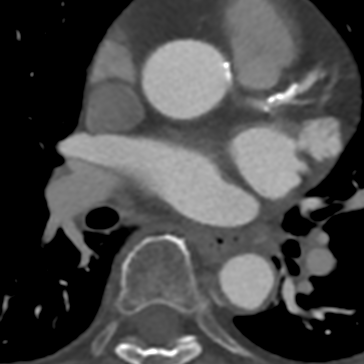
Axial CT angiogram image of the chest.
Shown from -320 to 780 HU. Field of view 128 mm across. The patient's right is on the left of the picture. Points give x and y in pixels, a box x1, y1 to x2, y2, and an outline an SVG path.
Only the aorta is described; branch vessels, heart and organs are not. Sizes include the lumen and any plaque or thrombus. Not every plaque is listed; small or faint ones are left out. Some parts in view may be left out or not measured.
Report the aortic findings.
Proximal ascending aorta x1=142 y1=39 x2=233 y2=118: single lumen, without aneurysm or stenosis, 32 x 28 mm. Calcified plaque: (x=226, y=65), on the left side.
Descending aorta x1=215 y1=253 x2=277 y2=311: no aneurysm, dissection or stenosis, measuring 22 by 20 mm. Non-calcified plaque or thrombus: (x=221, y=297), on the right posterior side, near 60 HU.